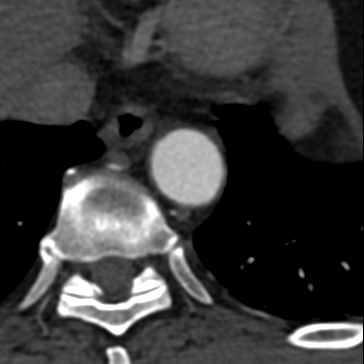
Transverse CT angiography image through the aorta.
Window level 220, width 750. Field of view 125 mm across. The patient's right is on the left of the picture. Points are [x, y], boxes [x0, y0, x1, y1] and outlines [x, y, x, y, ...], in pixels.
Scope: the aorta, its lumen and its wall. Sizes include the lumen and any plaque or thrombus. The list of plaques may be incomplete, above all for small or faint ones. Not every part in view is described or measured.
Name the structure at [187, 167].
Patent lumen of the aorta.
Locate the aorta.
[151, 131, 222, 204].
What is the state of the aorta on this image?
Single lumen, without aneurysm or stenosis.
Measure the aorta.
27 x 24 mm.
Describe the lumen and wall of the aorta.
Patent lumen: near 380 HU.